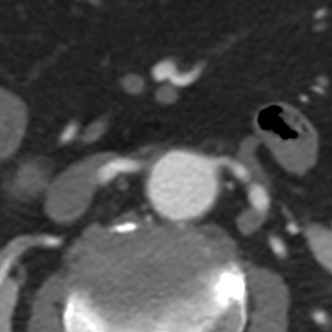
Axial CT angiography image of the abdomen.
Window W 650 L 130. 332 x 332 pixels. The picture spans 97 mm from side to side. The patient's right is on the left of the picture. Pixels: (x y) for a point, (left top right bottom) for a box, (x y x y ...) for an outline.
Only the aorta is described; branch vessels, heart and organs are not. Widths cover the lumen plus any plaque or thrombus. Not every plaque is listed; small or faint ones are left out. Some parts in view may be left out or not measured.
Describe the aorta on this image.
Abdominal aorta: outline (173 152 206 159 213 166 211 201 201 211 182 218 164 213 150 195 154 167)
- finding: single lumen, without aneurysm or stenosis
- size: measuring 20 by 19 mm
- lumen: about 300 HU